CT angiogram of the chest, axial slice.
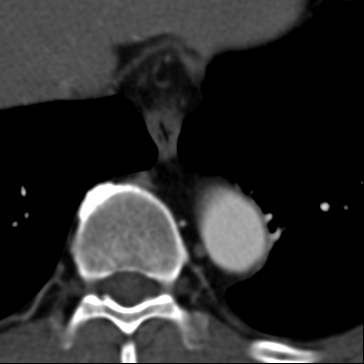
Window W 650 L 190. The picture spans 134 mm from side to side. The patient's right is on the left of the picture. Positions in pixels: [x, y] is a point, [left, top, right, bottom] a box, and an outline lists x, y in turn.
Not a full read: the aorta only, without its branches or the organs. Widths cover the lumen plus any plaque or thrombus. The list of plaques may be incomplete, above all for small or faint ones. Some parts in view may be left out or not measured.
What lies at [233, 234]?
Contrast-filled lumen of the descending aorta.
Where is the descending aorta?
[205, 196, 263, 266].
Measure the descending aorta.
About 21 mm wide, cut at a slant.
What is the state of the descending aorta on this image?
Not aneurysmal, dissected or narrowed.
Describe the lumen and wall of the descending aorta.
Contrast-filled lumen: about 280 HU.